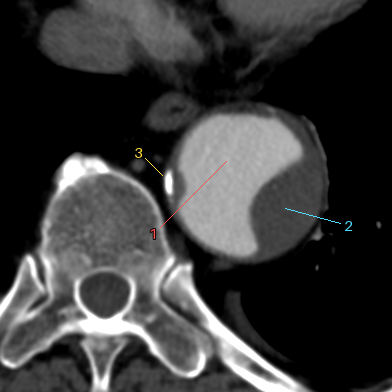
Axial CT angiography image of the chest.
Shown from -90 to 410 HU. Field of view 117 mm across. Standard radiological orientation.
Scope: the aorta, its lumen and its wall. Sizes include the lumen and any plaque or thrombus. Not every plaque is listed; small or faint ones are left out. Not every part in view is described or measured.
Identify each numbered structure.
1. Contrast-filled lumen of the descending aorta.
2. Non-calcified wall material in the descending aorta.
3. Calcified plaque in the descending aorta.
Aneurysm of the descending aorta. Calcified plaque and non-calcified plaque or thrombus.